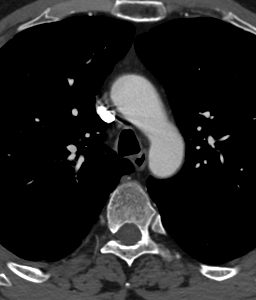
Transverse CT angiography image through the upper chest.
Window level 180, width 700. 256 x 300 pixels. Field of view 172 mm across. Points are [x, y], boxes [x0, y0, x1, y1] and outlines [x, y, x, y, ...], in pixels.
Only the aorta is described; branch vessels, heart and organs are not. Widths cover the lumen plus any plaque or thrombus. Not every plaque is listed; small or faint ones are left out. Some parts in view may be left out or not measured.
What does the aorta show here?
Aortic arch: outline [124, 76, 138, 76, 150, 85, 158, 101, 164, 121, 171, 127, 171, 130, 180, 140, 181, 158, 178, 165, 169, 174, 158, 175, 151, 169, 150, 149, 152, 141, 148, 133, 129, 120, 118, 109, 118, 106, 112, 98, 113, 86]
- finding: no aneurysm, dissection or stenosis
- size: seen along its length, about 26 mm in width